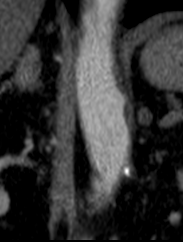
CT angiogram of the abdomen, coronal view.
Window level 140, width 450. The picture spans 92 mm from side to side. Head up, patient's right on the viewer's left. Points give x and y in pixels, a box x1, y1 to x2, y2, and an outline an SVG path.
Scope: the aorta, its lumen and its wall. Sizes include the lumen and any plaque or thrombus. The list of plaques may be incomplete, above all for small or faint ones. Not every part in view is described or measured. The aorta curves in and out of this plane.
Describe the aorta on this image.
Aorta from the descending thoracic part to the abdominal part x1=76 y1=0 x2=131 y2=203: single lumen, without aneurysm or stenosis, greatest width here about 25 mm. Patent lumen: (x=101, y=110). Non-calcified wall material: (x=100, y=198); (x=115, y=74); (x=117, y=9).